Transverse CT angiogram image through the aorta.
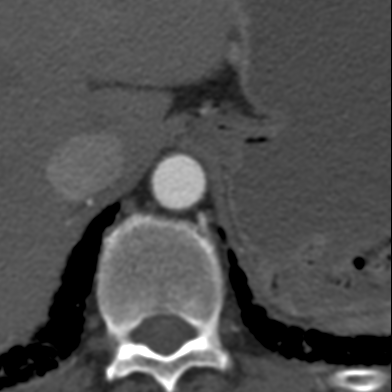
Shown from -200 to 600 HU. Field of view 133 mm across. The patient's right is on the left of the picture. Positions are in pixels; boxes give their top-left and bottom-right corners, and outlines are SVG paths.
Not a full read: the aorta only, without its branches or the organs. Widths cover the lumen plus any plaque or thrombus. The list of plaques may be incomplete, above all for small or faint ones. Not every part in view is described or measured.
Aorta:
Aorta outline M175 155L193 159L203 173L201 195L185 207H167L153 189L155 171L165 159Z: unremarkable, 18 x 17 mm. Patent lumen: about 370 HU.
IMPRESSION
Normal aorta here.